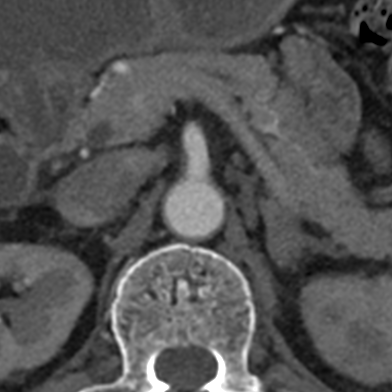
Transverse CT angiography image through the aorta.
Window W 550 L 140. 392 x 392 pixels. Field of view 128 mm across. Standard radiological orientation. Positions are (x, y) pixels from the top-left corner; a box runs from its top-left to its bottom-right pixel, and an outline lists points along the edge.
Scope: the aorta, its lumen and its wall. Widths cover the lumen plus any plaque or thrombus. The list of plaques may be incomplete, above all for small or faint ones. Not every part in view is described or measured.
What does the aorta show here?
Aorta: (165, 174)-(222, 237)
- finding: no aneurysm, dissection or stenosis
- size: about 20 mm across